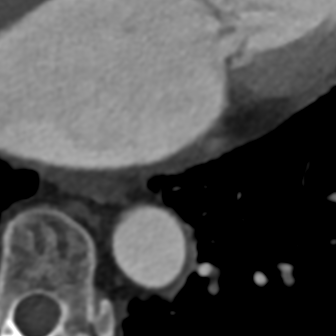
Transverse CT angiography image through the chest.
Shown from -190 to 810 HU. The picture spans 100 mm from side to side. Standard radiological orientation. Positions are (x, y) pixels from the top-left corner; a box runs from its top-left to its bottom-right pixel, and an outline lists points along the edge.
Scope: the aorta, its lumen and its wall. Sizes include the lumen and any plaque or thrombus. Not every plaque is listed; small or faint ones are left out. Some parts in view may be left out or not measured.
Aorta:
Descending thoracic aorta (115, 208)-(191, 290): no aneurysm, dissection or stenosis, about 24 mm across. Lumen: about 420 HU.
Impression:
No aneurysm, dissection or stenosis here.